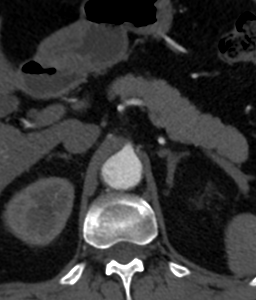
Transverse CT angiography image through the abdomen.
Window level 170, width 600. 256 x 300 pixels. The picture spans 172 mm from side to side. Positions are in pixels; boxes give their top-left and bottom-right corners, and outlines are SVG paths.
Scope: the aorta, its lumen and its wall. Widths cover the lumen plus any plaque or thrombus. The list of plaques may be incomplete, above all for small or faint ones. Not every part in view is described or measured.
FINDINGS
Abdominal aorta x1=103 y1=147 x2=141 y2=189: mildly dilated, diameter about 27 mm.
Summary:
Mild dilatation of the abdominal aorta.